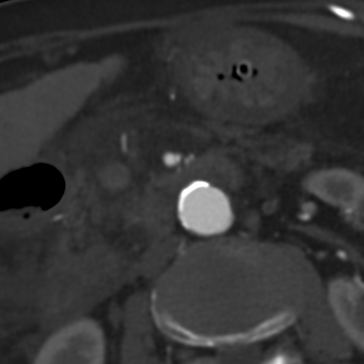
Transverse CT angiography image through the abdomen.
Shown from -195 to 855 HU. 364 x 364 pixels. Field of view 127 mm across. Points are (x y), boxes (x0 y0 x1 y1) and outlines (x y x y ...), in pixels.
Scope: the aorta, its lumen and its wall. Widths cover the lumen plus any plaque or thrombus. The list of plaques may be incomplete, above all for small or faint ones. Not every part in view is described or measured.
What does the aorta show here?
Abdominal aorta (179 181 231 234): single lumen, without aneurysm or stenosis, measuring 20 by 18 mm. Lumen: outline (213 188 220 189 228 199 231 221 222 232 200 234 190 228 184 207 188 197 196 191). Wall calcification: (197 184), along the right anterior wall.